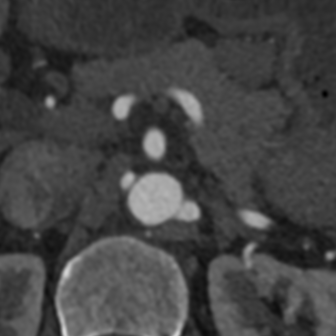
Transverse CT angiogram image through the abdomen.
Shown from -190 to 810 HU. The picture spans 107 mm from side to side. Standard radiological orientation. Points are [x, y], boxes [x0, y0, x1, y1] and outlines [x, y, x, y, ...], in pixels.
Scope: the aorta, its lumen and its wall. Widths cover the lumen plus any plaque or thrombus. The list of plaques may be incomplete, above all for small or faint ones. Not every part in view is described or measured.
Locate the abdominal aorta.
Outline [148, 173, 166, 173, 180, 185, 184, 210, 177, 217, 160, 223, 143, 223, 130, 210, 126, 182].
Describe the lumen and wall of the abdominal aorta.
Lumen: about 470 HU.
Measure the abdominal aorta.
Measuring 19 by 16 mm.
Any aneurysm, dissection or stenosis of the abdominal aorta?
Not aneurysmal, dissected or narrowed.